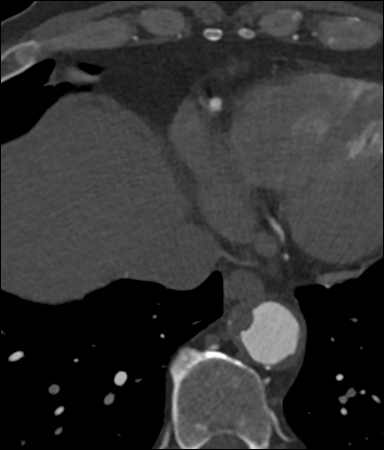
Axial CT angiogram image of the chest.
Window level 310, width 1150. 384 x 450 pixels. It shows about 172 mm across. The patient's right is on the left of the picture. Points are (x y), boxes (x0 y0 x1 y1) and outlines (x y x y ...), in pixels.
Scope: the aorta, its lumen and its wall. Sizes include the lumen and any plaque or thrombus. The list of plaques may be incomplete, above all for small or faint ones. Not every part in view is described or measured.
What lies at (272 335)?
Lumen of the descending thoracic aorta.
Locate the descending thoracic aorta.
(236 302 303 368).
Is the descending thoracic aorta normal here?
Single lumen, without aneurysm or stenosis.
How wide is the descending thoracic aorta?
Diameter about 30 mm.
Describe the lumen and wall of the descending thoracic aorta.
Lumen: (272 335), near 460 HU. Non-calcified wall material: outline (254 303 257 303 257 306 252 310 252 323 248 329 240 332 240 336 236 336 236 324 240 314), along the right anterior wall; outline (299 326 303 327 303 340 297 358 290 365 273 368 275 363 296 349), on the left posterior side.